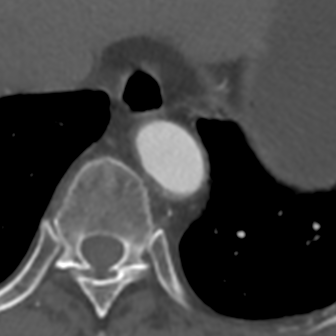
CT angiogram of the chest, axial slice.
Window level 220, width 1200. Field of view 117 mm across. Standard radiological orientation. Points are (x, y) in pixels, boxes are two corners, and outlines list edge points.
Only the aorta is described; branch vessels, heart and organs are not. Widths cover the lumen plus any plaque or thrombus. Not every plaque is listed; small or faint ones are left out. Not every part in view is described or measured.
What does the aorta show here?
Descending aorta: outline (152, 120) (177, 124) (196, 141) (202, 153) (204, 178) (200, 186) (186, 196) (153, 190) (149, 185) (149, 174) (136, 148) (136, 136) (138, 130)
- finding: single lumen, without aneurysm or stenosis
- size: about 21 mm wide, cut at a slant
- patent lumen: near 500 HU